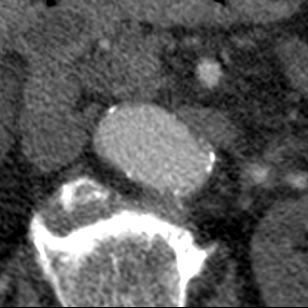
CT angiogram of the abdomen, axial slice.
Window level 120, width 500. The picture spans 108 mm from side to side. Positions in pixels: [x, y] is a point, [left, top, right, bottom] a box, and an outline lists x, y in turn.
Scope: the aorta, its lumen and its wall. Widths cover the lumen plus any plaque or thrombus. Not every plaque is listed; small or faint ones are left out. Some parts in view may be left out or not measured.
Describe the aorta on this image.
Abdominal aorta [180, 154]: no dissection or stenosis seen.